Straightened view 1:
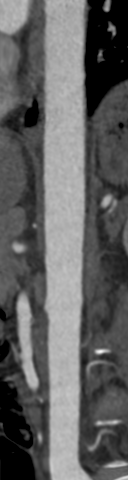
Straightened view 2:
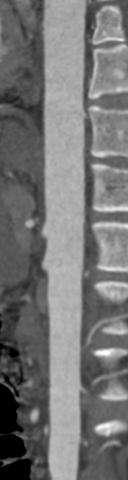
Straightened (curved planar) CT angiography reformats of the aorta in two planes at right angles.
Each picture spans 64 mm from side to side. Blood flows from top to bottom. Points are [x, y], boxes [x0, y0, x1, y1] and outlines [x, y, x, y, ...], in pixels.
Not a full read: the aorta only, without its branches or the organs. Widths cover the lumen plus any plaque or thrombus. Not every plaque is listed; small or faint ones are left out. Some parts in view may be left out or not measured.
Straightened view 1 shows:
Aorta from the descending thoracic part to the abdominal part [43, 0, 90, 479]: normal, up to about 20 mm wide on this picture.
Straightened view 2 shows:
Aorta from the descending thoracic part to the abdominal part [41, 0, 85, 479]: normal, up to about 20 mm wide on this picture.
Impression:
Normal aorta here.